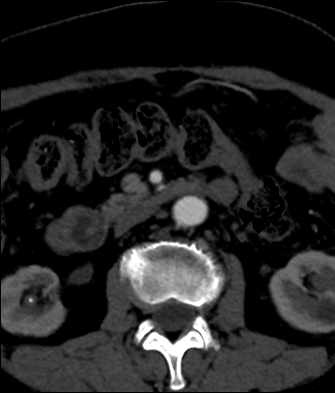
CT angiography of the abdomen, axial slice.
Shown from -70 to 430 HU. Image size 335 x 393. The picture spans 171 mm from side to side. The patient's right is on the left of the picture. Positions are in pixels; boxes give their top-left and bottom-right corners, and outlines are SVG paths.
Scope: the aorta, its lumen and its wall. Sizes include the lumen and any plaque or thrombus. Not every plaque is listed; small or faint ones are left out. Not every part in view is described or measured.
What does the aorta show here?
Abdominal aorta: x1=174 y1=197 x2=206 y2=224
- finding: not aneurysmal, dissected or narrowed
- size: 17 x 14 mm
- lumen: about 260 HU